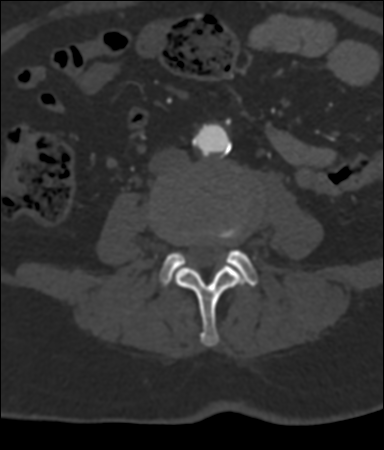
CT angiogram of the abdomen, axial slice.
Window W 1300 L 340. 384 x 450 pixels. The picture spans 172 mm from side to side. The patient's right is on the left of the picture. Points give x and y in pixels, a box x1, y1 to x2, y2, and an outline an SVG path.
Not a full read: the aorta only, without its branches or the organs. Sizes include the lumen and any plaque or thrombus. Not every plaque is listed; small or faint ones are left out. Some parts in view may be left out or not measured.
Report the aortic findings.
Abdominal aorta outline M202 125H218L227 135L230 147L225 152H198L194 148V136Z: no aneurysm, dissection or stenosis, about 13 mm wide, cut at a slant. Lumen: about 550 HU.